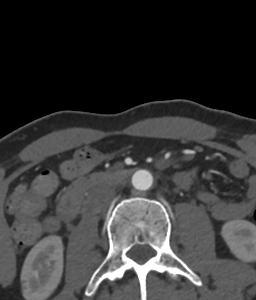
Transverse CT angiography image through the abdomen.
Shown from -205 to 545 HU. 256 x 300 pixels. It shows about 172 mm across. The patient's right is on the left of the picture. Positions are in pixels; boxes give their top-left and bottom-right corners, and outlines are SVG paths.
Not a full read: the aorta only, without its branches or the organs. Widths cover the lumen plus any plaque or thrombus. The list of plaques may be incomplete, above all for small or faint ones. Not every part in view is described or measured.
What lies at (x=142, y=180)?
Patent lumen of the abdominal aorta.
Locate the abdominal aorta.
x1=132 y1=170 x2=152 y2=189.
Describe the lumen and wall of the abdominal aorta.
Patent lumen: near 350 HU.
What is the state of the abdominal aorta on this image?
Single lumen, without aneurysm or stenosis.
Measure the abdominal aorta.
Diameter about 14 mm.